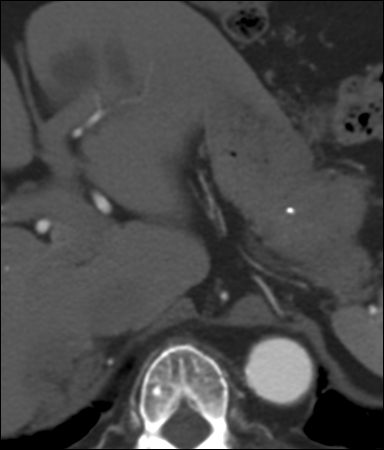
Axial CT angiogram image of the aorta.
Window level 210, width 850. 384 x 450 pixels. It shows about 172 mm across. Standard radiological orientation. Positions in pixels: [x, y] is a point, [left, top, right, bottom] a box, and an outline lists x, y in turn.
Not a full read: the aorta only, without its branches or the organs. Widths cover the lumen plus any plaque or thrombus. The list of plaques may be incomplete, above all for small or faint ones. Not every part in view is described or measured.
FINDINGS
Aorta [245, 338, 312, 402]: mild dilatation, measuring 31 by 29 mm.
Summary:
Mild dilatation of the aorta.